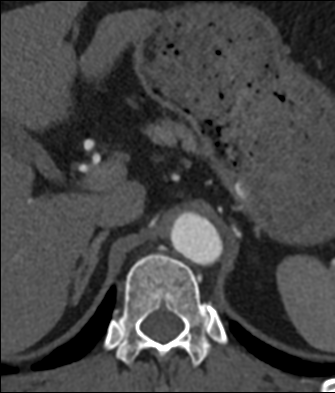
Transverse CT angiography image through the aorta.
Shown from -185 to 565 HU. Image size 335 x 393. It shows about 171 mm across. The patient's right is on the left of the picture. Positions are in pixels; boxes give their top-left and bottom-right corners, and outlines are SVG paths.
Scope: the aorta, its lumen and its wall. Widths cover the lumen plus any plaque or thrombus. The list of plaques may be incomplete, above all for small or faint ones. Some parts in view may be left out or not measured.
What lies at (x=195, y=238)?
Patent lumen of the aorta.
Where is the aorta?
x1=172 y1=214 x2=220 y2=264.
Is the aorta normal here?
Not aneurysmal, dissected or narrowed.
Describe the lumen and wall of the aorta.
Patent lumen: about 340 HU.
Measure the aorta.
Short axis about 22 mm (oblique cut).